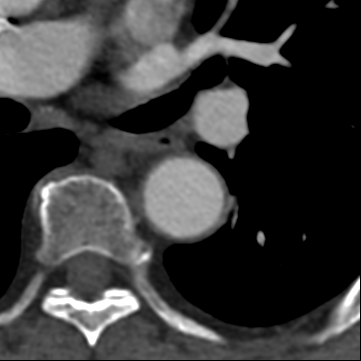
Axial CT angiogram image of the chest.
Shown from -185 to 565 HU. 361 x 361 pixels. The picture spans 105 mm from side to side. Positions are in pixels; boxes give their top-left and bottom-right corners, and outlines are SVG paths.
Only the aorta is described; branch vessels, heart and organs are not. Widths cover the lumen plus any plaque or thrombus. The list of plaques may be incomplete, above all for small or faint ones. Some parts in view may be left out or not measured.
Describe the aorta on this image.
[{"segment": "descending aorta", "location": "outline M175 159L200 163L222 192L215 220L196 234H173L163 229L147 210L149 178Z", "finding": "single lumen, without aneurysm or stenosis", "size": "about 22 mm across"}]